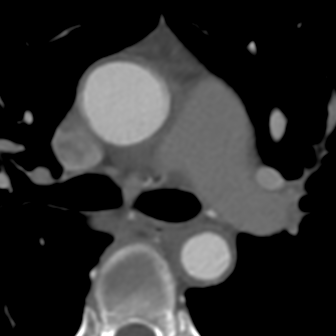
Axial CT angiogram image of the chest.
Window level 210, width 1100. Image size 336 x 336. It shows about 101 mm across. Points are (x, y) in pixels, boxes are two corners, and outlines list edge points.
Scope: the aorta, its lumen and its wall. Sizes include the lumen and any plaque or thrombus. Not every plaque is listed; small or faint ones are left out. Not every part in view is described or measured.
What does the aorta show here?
Ascending aorta outline (105, 64) (135, 64) (144, 68) (169, 96) (162, 122) (135, 143) (106, 141) (89, 124) (83, 109) (87, 80): not aneurysmal, dissected or narrowed, 26 x 24 mm.
Descending thoracic aorta outline (201, 233) (217, 235) (229, 251) (227, 267) (213, 279) (195, 277) (181, 261) (183, 245): no aneurysm, dissection or stenosis, diameter about 14 mm. Lumen: about 440 HU.